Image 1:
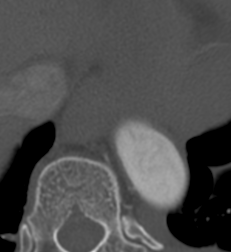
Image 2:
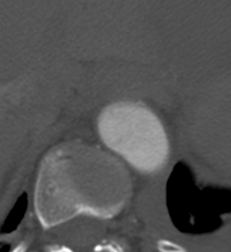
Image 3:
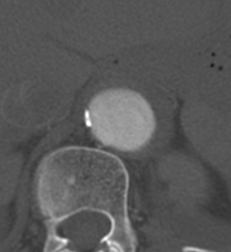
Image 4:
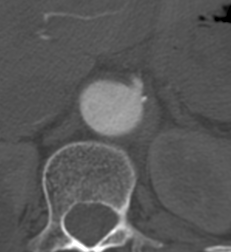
Consecutive axial CT angiogram images running from head to feet.
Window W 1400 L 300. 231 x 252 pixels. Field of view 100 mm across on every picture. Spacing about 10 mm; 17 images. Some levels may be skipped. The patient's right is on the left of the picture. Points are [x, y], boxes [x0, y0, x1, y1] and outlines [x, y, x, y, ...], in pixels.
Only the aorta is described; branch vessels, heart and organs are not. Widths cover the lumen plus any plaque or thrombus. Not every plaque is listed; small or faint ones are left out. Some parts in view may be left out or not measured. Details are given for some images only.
Image 1. Aorta outline [128, 119, 146, 121, 169, 138, 178, 150, 186, 167, 186, 186, 183, 195, 172, 206, 158, 208, 147, 202, 133, 188, 123, 170, 114, 136, 117, 127]: no aneurysm, dissection or stenosis, seen along its length, about 24 mm in width.
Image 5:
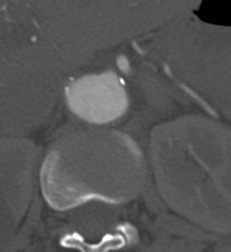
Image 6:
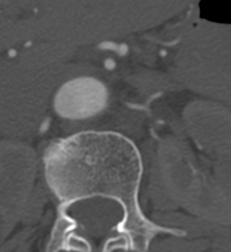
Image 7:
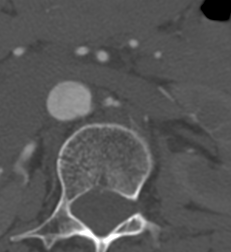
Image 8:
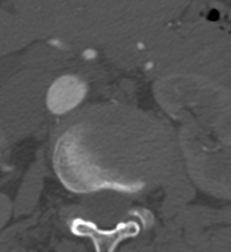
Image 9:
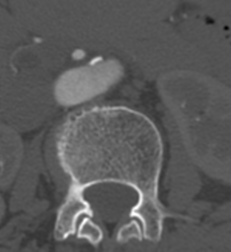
Image 5. Abdominal aorta outline [103, 71, 117, 71, 122, 76, 128, 106, 114, 123, 92, 124, 69, 110, 63, 95, 63, 85, 71, 77, 99, 74]: no aneurysm, dissection or stenosis, about 23 mm wide, cut at a slant. Wall calcification: [122, 81], along the left anterior wall.
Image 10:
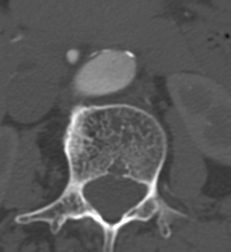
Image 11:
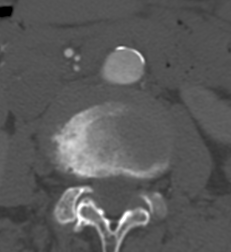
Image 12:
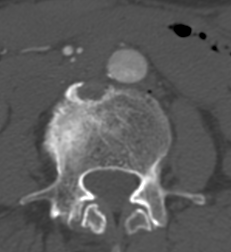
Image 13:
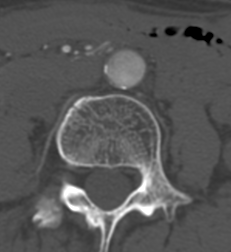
Image 13. Abdominal aorta outline [121, 49, 135, 51, 144, 60, 142, 78, 134, 86, 125, 89, 114, 87, 103, 71, 103, 65]: single lumen, without aneurysm or stenosis, measuring 18 by 16 mm. Wall calcification: [105, 69], on the right side; [124, 87], on the posterior side.
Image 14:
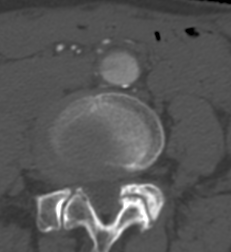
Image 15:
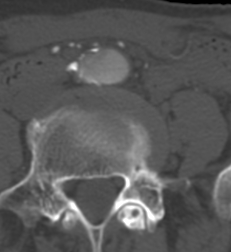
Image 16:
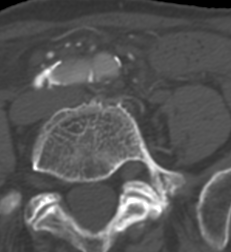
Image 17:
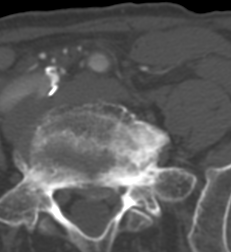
Image 17. Left iliac artery outline [94, 54, 102, 54, 107, 59, 107, 67, 104, 70, 94, 70, 89, 65, 89, 59]: not aneurysmal, dissected or narrowed, short axis about 7 mm (oblique cut).
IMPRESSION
Mild dilatation of the aorta, seen on image 4. No dissection or stenosis on these images. Aortic wall calcification.